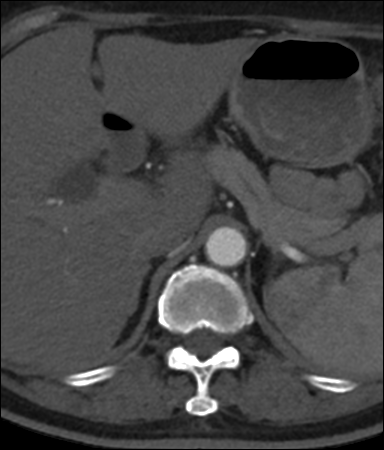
Axial CT angiogram image of the aorta.
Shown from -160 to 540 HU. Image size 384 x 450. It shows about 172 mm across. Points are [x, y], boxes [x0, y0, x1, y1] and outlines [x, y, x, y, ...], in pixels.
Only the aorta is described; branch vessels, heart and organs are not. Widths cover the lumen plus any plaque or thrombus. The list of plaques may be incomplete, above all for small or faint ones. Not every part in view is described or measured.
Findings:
Aorta outline [221, 228, 235, 230, 243, 240, 243, 254, 232, 264, 216, 263, 210, 257, 207, 248, 210, 236]: single lumen, without aneurysm or stenosis, diameter about 17 mm.
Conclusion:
No aneurysm, dissection or stenosis here.